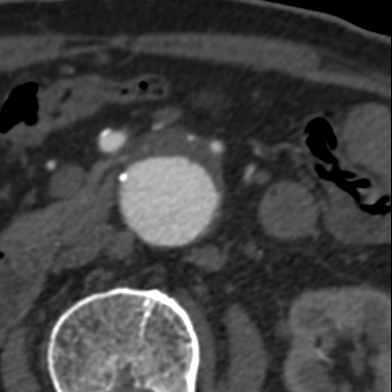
Axial CT angiography image of the abdomen.
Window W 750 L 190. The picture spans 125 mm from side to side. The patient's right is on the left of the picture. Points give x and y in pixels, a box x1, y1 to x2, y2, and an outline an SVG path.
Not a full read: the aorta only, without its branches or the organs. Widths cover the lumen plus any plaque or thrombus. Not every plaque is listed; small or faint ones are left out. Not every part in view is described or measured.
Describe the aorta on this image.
Abdominal aorta x1=120 y1=134 x2=220 y2=245: aneurysm, 37 x 32 mm. Contrast-filled lumen: outline M150 157H184L196 163L210 177L218 193L210 221L182 245H157L146 240L129 225L122 212V184L139 179V170L131 171L130 167Z, near 330 HU. Non-calcified plaque or thrombus: (x=173, y=145), on the anterior side.